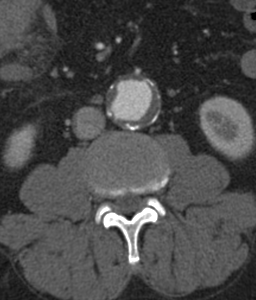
CT angiography of the abdomen, axial slice.
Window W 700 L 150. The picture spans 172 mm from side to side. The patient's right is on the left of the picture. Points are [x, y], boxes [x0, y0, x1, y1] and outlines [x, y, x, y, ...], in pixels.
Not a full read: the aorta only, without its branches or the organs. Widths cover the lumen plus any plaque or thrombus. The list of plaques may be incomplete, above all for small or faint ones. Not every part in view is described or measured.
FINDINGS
Abdominal aorta [107, 75, 159, 129]: aneurysmal dilatation, 37 x 36 mm. Lumen: outline [129, 80, 144, 81, 148, 85, 151, 93, 151, 99, 145, 112, 135, 120, 117, 118, 111, 110, 112, 104, 118, 93, 118, 84, 121, 81]. Non-calcified plaque or thrombus: [150, 112]. Calcified plaque: [132, 128], on the posterior side.
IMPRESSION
Aneurysm of the abdominal aorta. Calcified and non-calcified wall material.